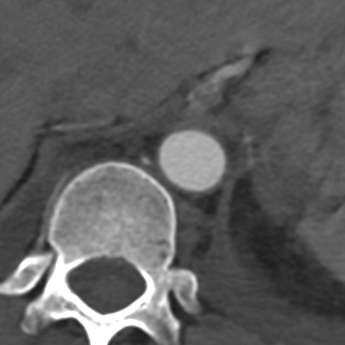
Transverse CT angiogram image through the aorta.
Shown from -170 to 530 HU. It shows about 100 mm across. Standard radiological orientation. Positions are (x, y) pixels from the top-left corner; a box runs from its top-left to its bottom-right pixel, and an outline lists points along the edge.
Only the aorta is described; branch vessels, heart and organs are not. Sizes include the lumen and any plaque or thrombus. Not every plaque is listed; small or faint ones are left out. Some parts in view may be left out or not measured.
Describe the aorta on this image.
Aorta outline (184, 131) (207, 135) (224, 154) (222, 173) (210, 187) (187, 190) (161, 167) (163, 143) (173, 133): single lumen, without aneurysm or stenosis, measuring 19 by 17 mm. Patent lumen: about 300 HU.